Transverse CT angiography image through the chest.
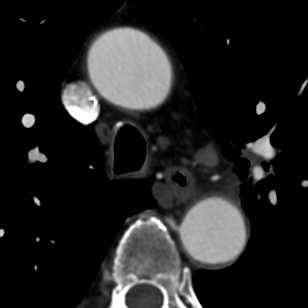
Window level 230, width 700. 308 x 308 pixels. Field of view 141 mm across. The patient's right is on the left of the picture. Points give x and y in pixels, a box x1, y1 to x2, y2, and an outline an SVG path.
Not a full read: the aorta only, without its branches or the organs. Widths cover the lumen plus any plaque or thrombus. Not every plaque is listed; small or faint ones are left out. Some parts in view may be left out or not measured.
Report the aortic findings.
Ascending aorta outline M119 28H136L145 33L167 58L170 65V84L165 96L155 105L147 108H130L115 104L105 98L91 80L88 71V54L91 46L103 34Z: single lumen, without aneurysm or stenosis, short axis about 34 mm (oblique cut). Patent lumen: about 360 HU.
Descending aorta outline M207 199H221L230 203L239 212L243 222L242 248L232 258L219 265L198 264L181 239V225L188 212Z: no aneurysm, dissection or stenosis, about 30 mm across.